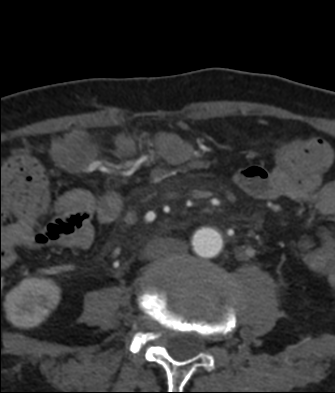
Transverse CT angiogram image through the abdomen.
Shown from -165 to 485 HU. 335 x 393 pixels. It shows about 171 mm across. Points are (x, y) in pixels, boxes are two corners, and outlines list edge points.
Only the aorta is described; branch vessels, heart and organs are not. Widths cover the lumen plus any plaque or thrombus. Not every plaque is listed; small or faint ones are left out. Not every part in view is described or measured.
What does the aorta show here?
Abdominal aorta: (194, 227)-(222, 256)
- finding: single lumen, without aneurysm or stenosis
- size: measuring 17 by 14 mm